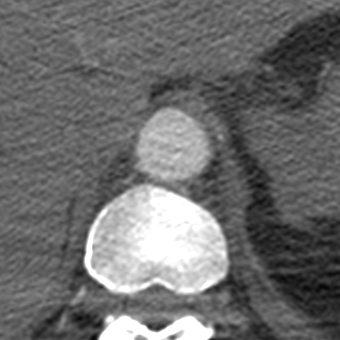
CT angiography of the aorta, axial slice.
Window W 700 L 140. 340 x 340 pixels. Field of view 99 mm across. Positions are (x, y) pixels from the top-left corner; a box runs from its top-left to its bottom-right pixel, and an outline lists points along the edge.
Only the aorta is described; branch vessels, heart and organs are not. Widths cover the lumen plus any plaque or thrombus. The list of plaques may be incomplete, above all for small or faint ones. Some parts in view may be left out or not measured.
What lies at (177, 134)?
Lumen of the aorta.
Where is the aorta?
(138, 109)-(208, 181).
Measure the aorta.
Measuring 21 by 21 mm.
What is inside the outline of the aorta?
Lumen: near 280 HU.
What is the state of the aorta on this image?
Single lumen, without aneurysm or stenosis.